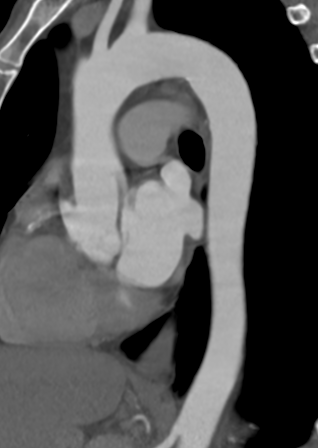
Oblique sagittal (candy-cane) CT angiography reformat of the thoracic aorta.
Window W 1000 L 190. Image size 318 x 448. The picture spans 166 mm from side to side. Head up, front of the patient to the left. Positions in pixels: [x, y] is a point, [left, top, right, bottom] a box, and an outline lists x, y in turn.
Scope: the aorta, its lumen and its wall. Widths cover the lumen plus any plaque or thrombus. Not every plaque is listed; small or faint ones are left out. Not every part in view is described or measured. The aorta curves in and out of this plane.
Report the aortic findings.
Aorta from the ascending part to the descending thoracic part [60, 24, 254, 447]: single lumen, without aneurysm or stenosis, up to about 28 mm wide on this picture.